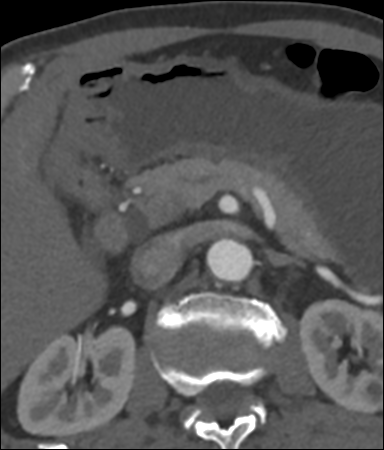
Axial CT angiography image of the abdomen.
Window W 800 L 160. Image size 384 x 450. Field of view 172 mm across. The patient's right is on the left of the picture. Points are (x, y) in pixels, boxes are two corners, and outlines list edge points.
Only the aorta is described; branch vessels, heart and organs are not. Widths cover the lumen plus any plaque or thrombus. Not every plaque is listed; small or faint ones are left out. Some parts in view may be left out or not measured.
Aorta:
Abdominal aorta (210, 242)-(249, 278): not aneurysmal, dissected or narrowed, measuring 19 by 16 mm.
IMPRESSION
No aneurysm, dissection or stenosis here.